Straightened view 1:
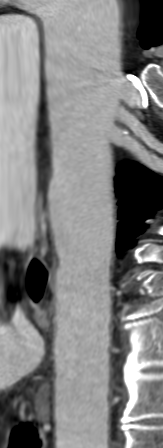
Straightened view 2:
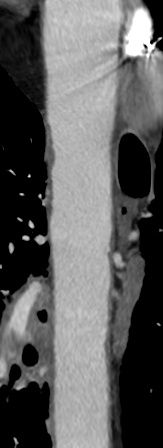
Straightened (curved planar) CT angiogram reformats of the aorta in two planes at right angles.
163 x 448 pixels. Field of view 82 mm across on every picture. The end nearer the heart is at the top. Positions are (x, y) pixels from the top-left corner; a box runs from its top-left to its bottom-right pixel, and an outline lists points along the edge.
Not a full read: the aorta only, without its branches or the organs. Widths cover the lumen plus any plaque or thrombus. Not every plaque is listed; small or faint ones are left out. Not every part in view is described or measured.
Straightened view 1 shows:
Aorta from the ascending part to the descending thoracic part outline (34, 0) (115, 0) (118, 70) (131, 83) (118, 98) (122, 108) (108, 144) (112, 239) (107, 266) (107, 447) (56, 447) (58, 298) (57, 274) (51, 270) (51, 250) (56, 246) (49, 209) (54, 145) (45, 28) (36, 13) (18, 6): borderline calibre in the ascending part; not dissected or narrowed, up to about 36 mm wide on this picture. Non-calcified wall material: outline (53, 249) (59, 256) (59, 266) (56, 272) (51, 270) (54, 262) (51, 252), about 60 HU.
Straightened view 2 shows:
Aorta from the ascending part to the descending thoracic part (44, 0)-(121, 447): borderline in width in the ascending part, below aneurysm size; no dissection or stenosis, greatest width here about 36 mm. Non-calcified wall material: (107, 346); (110, 297).
Summary:
Borderline calibre of the ascending aorta. Atherosclerosis, with non-calcified plaque or thrombus.